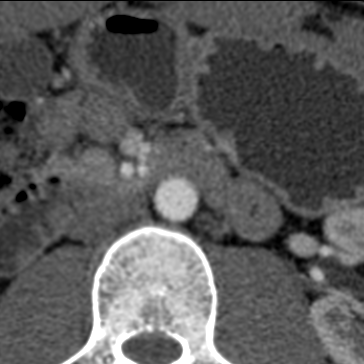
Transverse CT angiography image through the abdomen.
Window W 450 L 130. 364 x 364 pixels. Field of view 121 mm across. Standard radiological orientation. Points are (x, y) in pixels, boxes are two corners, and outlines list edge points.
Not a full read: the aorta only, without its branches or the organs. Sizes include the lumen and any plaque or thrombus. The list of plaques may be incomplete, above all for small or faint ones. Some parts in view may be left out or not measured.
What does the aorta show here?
Abdominal aorta: outline (167, 177) (184, 177) (194, 185) (196, 204) (184, 220) (169, 220) (157, 210) (155, 193)
- finding: normal
- size: 15 x 14 mm